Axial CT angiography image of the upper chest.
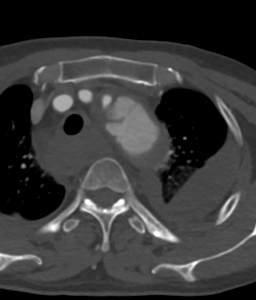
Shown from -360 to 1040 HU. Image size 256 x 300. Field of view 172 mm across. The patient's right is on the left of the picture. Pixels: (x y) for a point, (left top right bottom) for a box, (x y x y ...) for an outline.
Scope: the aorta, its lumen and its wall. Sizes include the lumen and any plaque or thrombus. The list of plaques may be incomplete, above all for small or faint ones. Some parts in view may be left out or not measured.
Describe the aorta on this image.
Aortic arch outline (112 88 121 88 132 92 150 111 159 124 169 133 171 139 171 156 166 165 157 170 134 169 112 142 107 133 91 119 92 107 86 101 87 95 89 93 97 93 101 90): dissection, with two lumens, cut lengthwise, about 32 mm wide. True lumen: (125 109), near 340 HU. False lumen: outline (142 108 158 128 157 136 153 145 148 149 138 153 130 153 122 149 118 144 112 123 129 121 134 118), near 360 HU. Non-calcified plaque or thrombus: (99 116); (157 157).